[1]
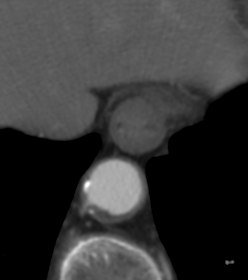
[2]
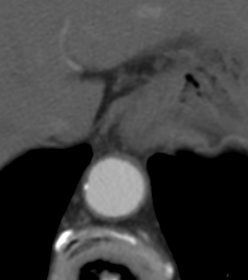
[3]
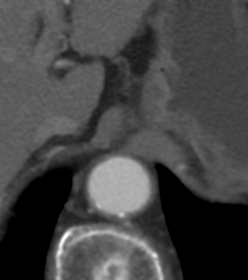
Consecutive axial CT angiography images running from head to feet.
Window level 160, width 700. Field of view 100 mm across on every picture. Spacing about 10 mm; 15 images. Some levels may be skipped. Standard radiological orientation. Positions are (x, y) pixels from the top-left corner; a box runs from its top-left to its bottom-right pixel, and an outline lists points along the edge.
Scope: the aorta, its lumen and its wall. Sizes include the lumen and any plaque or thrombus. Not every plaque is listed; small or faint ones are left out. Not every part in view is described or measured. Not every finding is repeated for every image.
Image 3. Aorta (87, 152)-(154, 219): no aneurysm, dissection or stenosis, about 27 mm across. Contrast-filled lumen: (120, 185).
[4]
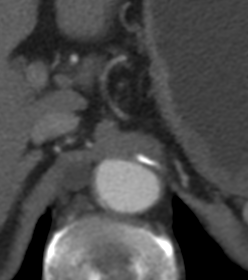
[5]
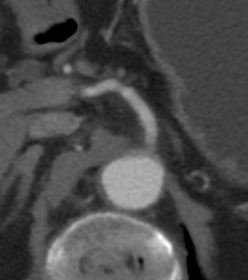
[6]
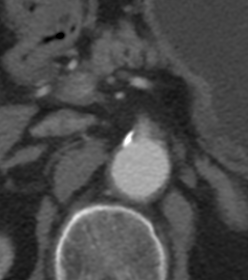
Image 5. Aorta (100, 157)-(162, 207): no aneurysm, dissection or stenosis, 25 x 20 mm.
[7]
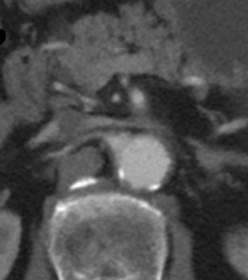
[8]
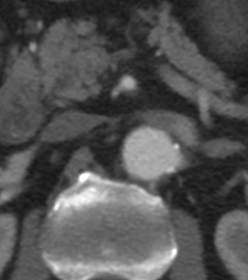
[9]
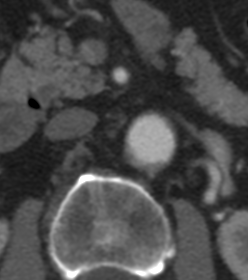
Image 8. Aorta (123, 128)-(179, 179): not aneurysmal, dissected or narrowed, 23 x 20 mm.
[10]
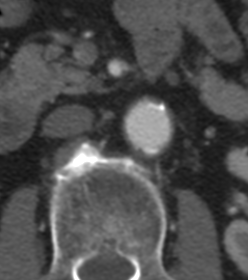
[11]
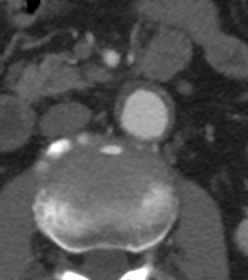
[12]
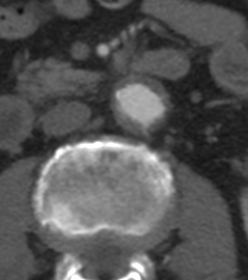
Image 10. Abdominal aorta (122, 100)-(176, 156): single lumen, without aneurysm or stenosis, about 22 mm across. Contrast-filled lumen: (147, 126). Non-calcified wall material: (173, 124), on the left side. Wall calcification: (161, 107), on the left anterior side.
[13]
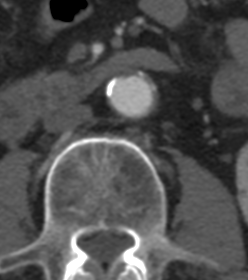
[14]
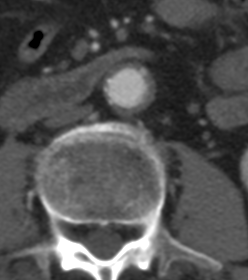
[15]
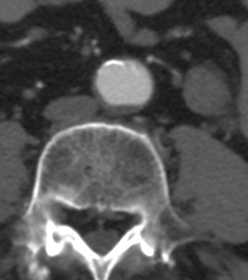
Image 15. Abdominal aorta (93, 57)-(151, 111): not aneurysmal, dissected or narrowed, about 23 mm across. Contrast-filled lumen: (122, 86). Non-calcified wall material: (123, 108), along the posterior wall. Wall calcification: (110, 62), along the anterior wall.
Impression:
No aneurysm, dissection or stenosis on these images. Atherosclerosis, with calcified and non-calcified wall material.